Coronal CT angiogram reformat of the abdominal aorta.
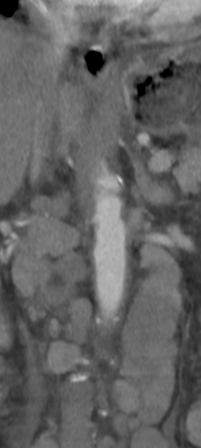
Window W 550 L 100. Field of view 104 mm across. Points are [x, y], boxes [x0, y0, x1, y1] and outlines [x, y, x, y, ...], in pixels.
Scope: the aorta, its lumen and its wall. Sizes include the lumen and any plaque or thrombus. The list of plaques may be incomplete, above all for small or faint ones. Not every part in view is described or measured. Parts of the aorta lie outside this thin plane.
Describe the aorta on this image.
Abdominal aorta [85, 164, 126, 327]: not aneurysmal, dissected or narrowed, only partly in this plane. Non-calcified plaque or thrombus: outline [87, 164, 100, 164, 102, 168, 95, 170, 97, 177, 94, 185, 88, 184]; outline [97, 304, 106, 319, 112, 316, 115, 310, 118, 311, 115, 327, 95, 326]; [110, 169].